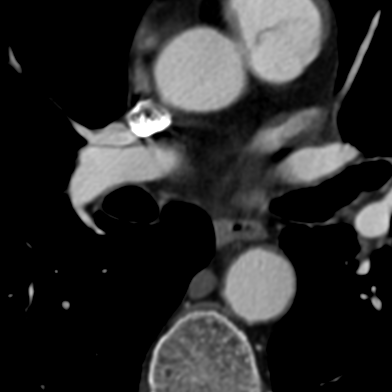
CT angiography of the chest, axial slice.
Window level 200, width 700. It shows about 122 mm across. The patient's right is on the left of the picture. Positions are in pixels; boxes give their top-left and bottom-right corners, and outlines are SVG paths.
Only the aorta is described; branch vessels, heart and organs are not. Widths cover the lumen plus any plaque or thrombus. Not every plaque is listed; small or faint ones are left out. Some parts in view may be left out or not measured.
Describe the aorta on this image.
Ascending aorta outline M193 30L219 34L239 54L241 85L219 107L187 109L174 105L158 87L156 65L163 52L178 37Z: single lumen, without aneurysm or stenosis, measuring 27 by 25 mm.
Descending thoracic aorta outline M247 252H267L280 259L289 272L291 292L284 298L282 307L267 318L243 316L227 296L229 272Z: single lumen, without aneurysm or stenosis, diameter about 21 mm.